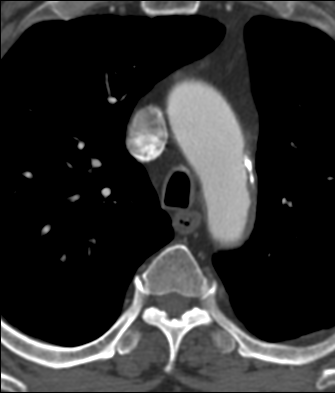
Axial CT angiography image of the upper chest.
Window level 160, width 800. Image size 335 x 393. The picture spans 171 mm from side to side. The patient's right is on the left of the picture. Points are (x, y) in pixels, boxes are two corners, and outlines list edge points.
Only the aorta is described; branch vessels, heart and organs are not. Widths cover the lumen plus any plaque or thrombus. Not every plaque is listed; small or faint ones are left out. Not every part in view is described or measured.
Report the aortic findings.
Aortic arch outline (183, 83) (200, 83) (220, 95) (235, 118) (243, 147) (249, 153) (249, 159) (252, 161) (253, 181) (245, 186) (248, 197) (245, 222) (239, 236) (233, 240) (223, 240) (212, 232) (203, 182) (178, 142) (170, 122) (169, 96) (176, 86): no aneurysm, dissection or stenosis, seen along its length, about 30 mm in width. Calcified plaque: (248, 163).